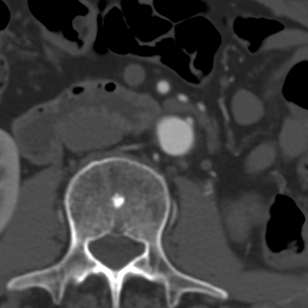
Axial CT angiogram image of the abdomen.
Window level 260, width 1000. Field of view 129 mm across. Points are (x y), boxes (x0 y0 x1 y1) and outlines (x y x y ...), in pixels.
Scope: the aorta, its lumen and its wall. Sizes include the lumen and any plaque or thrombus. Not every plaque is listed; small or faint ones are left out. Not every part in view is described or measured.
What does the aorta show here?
Abdominal aorta outline (165 117 177 117 191 124 193 142 183 154 169 154 159 143 157 123): unremarkable, about 16 mm across.